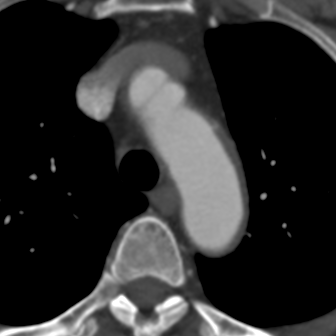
Transverse CT angiogram image through the upper chest.
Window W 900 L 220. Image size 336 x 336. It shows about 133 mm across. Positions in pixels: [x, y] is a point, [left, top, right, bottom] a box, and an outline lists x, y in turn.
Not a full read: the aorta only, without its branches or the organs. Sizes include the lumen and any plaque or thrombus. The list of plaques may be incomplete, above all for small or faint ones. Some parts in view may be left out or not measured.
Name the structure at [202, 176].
Patent lumen of the aortic arch.
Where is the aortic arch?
Outline [146, 68, 161, 70, 184, 91, 185, 106, 214, 119, 233, 142, 245, 181, 248, 215, 241, 236, 231, 249, 203, 247, 190, 236, 178, 184, 154, 144, 144, 116, 130, 99, 132, 80].
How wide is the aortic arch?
Cut lengthwise, about 27 mm wide.
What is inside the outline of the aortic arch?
Patent lumen: about 350 HU. Non-calcified wall material: outline [201, 113, 214, 119, 233, 142, 245, 181, 248, 215, 241, 236, 231, 249, 224, 247, 241, 221, 241, 191, 234, 166], near 40 HU.
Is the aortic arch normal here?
Single lumen, without aneurysm or stenosis.